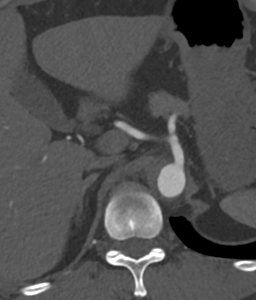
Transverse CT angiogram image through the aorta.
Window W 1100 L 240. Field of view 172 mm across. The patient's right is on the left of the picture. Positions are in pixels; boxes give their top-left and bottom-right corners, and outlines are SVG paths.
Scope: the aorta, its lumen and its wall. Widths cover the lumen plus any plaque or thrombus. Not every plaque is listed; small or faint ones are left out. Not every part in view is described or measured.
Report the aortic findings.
Aorta outline M164 159L178 162L183 167L185 176L182 190L171 197H164L156 194L150 188L147 180L150 168L156 162Z: not aneurysmal, dissected or narrowed, about 26 mm across. Lumen: outline M175 161L183 167L182 170L185 182L182 190L178 194L168 197L160 192L157 179L161 169Z, along the left wall. Non-calcified plaque or thrombus: (x=153, y=174), on the right side, about 70 HU.